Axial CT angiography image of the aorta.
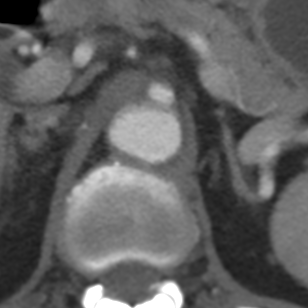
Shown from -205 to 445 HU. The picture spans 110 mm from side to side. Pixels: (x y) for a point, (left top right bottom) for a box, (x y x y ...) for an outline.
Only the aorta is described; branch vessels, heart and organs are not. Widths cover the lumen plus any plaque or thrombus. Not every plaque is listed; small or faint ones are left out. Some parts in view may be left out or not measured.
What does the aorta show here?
Aorta (109 97 179 165): no aneurysm, dissection or stenosis, about 25 mm across. Contrast-filled lumen: (146 132), near 260 HU. Non-calcified plaque or thrombus: outline (121 150 136 155 145 163 134 165 127 162 119 154), on the right posterior side.